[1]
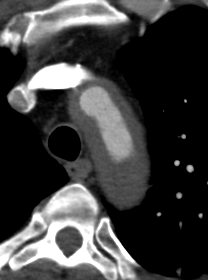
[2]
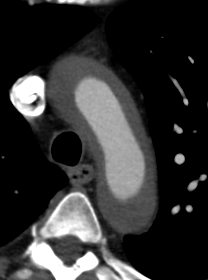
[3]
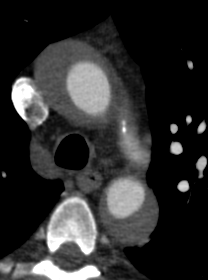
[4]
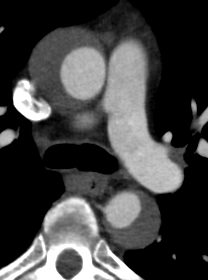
Consecutive axial CT images running from head to feet.
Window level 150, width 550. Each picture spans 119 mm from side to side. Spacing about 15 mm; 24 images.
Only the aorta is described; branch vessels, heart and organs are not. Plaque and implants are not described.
Images 1-4 pass through the ascending aorta, aortic arch and descending aorta.
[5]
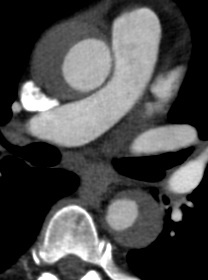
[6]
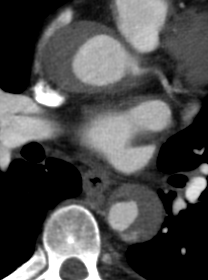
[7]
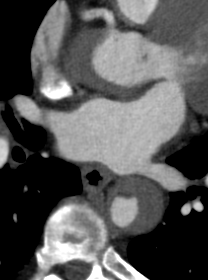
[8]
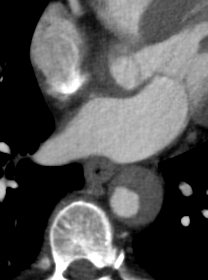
Images 5 to 8: ascending aorta and descending aorta.
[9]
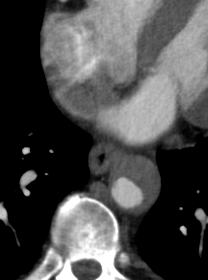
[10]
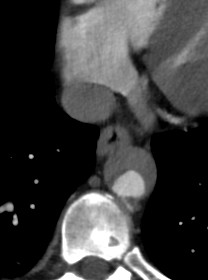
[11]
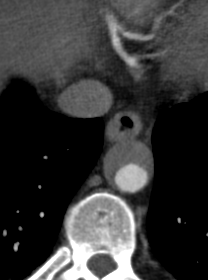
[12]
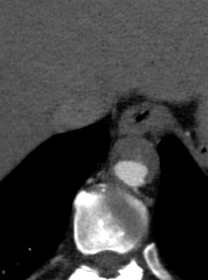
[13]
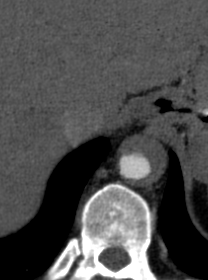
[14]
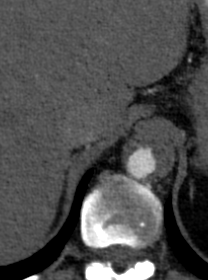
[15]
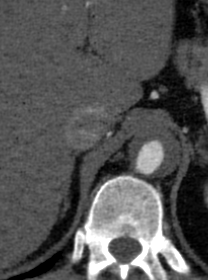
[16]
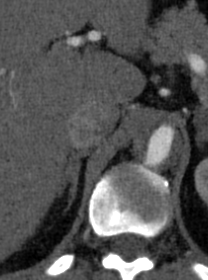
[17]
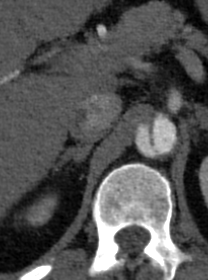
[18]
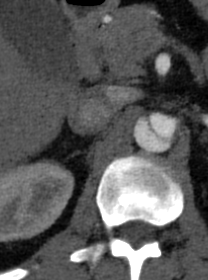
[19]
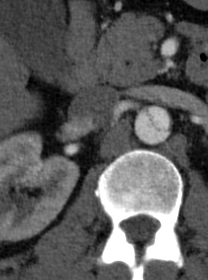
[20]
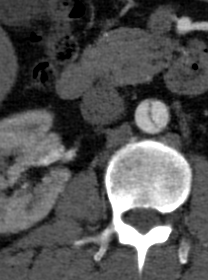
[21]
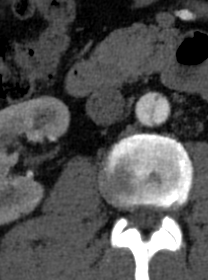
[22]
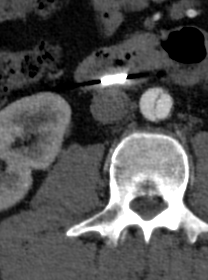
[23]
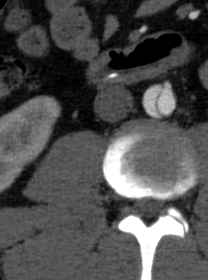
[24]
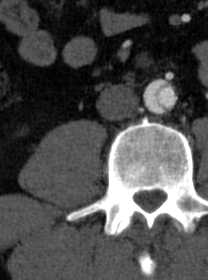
Images 22-24 pass through the abdominal aorta.
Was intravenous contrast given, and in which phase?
Contrast-enhanced, arterial phase.
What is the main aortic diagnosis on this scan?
Diagnosis for the scan as a whole: untreated aortic dissection.